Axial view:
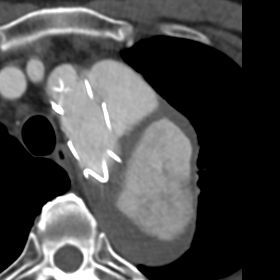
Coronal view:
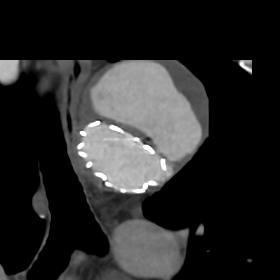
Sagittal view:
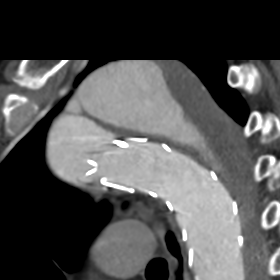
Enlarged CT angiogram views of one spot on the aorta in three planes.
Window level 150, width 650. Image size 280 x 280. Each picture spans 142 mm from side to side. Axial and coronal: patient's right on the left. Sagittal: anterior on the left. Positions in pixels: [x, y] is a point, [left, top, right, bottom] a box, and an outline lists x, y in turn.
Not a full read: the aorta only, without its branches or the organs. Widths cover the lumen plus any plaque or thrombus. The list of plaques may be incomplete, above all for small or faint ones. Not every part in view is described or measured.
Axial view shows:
Aortic arch outline [102, 60, 113, 60, 130, 68, 157, 97, 192, 125, 196, 135, 196, 218, 192, 242, 168, 262, 149, 264, 128, 259, 99, 226, 74, 165, 76, 147, 66, 136, 59, 117, 52, 112, 47, 92, 51, 73, 64, 64, 82, 72]: aneurysm with dissection, cut lengthwise, about 61 mm wide. True lumen: outline [64, 64, 100, 100, 104, 118, 112, 122, 118, 147, 109, 153, 113, 159, 110, 167, 101, 174, 78, 164, 80, 150, 66, 136, 60, 121, 68, 104, 56, 102, 47, 92, 49, 76]. False lumen: outline [102, 60, 113, 60, 130, 68, 150, 87, 158, 101, 155, 109, 118, 138, 115, 134, 113, 120, 105, 105, 90, 85, 82, 80, 85, 71]; outline [163, 118, 172, 122, 190, 144, 189, 176, 180, 181, 180, 188, 188, 190, 183, 193, 190, 197, 192, 211, 186, 215, 188, 221, 183, 230, 170, 239, 148, 233, 143, 225, 137, 224, 116, 205, 136, 146, 145, 130]. Non-calcified plaque or thrombus: [133, 240], near 40 HU. Bright stent struts ring the lumen.
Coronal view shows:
Aortic arch outline [121, 60, 175, 60, 207, 96, 203, 141, 176, 174, 145, 191, 111, 189, 115, 185, 98, 177, 81, 151, 87, 134, 79, 126, 84, 87, 92, 75]: dissected and aneurysmal, up to about 60 mm wide on this picture. True lumen: [121, 158]. False lumen: [139, 94], about 230 HU. Non-calcified plaque or thrombus: [88, 114]; [189, 87]. A stent is in place; its struts show as bright spots around the lumen.
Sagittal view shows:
Aorta from the arch to the descending thoracic part outline [120, 60, 177, 60, 240, 130, 255, 159, 251, 179, 260, 197, 252, 209, 256, 226, 268, 235, 263, 239, 270, 252, 264, 266, 269, 278, 199, 279, 177, 212, 161, 197, 74, 184, 50, 166, 48, 138, 57, 114, 91, 73]: dissected and aneurysmal, greatest width here about 67 mm. True lumen: [202, 212]. False lumen: [130, 94], near 240 HU. Non-calcified plaque or thrombus: [85, 113]; [222, 140]. A stent is in place; its struts show as bright spots around the lumen.
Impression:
Aneurysm with dissection of the aortic arch and descending aorta.